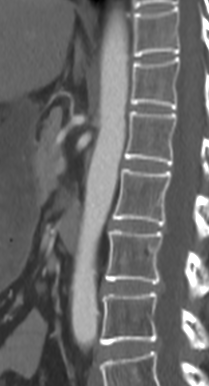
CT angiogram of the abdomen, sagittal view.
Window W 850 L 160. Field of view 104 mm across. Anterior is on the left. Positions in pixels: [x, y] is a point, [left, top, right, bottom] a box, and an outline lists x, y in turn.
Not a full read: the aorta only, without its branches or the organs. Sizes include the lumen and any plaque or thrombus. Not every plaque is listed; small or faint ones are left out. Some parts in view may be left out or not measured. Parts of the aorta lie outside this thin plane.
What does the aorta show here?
[{"segment": "aorta from the descending thoracic part to the abdominal part", "location": "outline [114, 14, 120, 15, 127, 35, 128, 93, 123, 107, 124, 138, 111, 200, 93, 245, 95, 333, 89, 343, 82, 343, 78, 340, 74, 330, 73, 286, 85, 217, 90, 162, 100, 130, 98, 108, 102, 48, 108, 24]", "finding": "no aneurysm, dissection or stenosis", "size": "cut off-center by this plane"}]